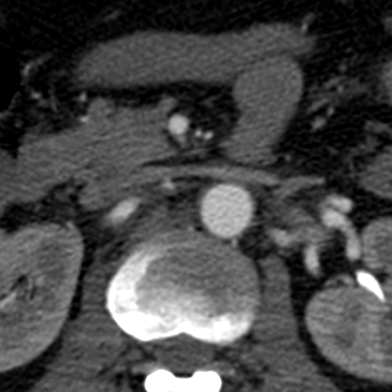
CT angiogram of the aorta, axial slice.
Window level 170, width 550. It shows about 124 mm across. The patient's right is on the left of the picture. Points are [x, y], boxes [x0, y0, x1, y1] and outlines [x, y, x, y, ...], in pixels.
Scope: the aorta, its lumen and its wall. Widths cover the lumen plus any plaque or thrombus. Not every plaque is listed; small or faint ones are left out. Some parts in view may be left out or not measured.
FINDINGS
Aorta [202, 185, 252, 236]: not aneurysmal, dissected or narrowed, measuring 17 by 16 mm. Patent lumen: near 280 HU.
Impression:
No aneurysm, dissection or stenosis here.